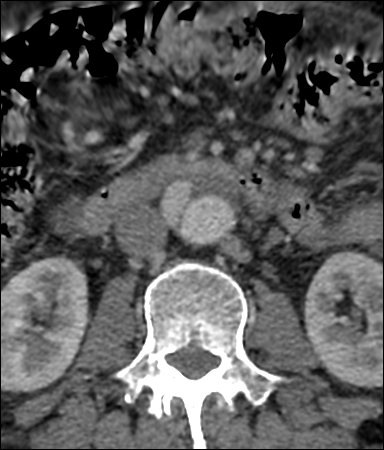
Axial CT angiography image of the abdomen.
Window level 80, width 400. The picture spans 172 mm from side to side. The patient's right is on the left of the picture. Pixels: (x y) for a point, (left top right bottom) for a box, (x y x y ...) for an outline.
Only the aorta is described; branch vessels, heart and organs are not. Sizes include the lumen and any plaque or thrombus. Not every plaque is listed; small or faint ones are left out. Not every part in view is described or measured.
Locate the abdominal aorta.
Outline (175 182 188 182 193 185 217 182 224 185 236 201 234 227 225 236 210 242 191 242 184 237 164 217 165 194).
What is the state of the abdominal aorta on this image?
Dissected, with a true and a false lumen.
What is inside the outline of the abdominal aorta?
True lumen: outline (175 182 188 182 190 186 187 199 176 213 176 221 170 224 164 216 164 199 167 189), on the right side, about 120 HU. False lumen: outline (210 195 221 198 233 212 230 228 224 231 224 236 210 242 190 241 189 237 184 237 180 233 183 218 181 210 185 210 192 201), along the left posterior wall, about 130 HU.
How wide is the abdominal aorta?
Measuring 34 by 27 mm.